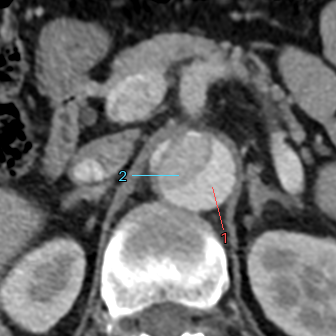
Axial CT angiogram image of the aorta.
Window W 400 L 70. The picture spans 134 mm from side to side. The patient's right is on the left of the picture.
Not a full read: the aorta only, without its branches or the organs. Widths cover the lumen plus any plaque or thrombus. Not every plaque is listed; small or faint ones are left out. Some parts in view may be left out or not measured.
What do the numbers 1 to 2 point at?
1. False lumen of the aorta.
2. True lumen of the aorta.
Dissection of the aorta.